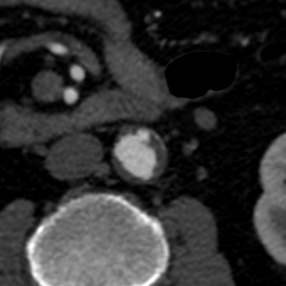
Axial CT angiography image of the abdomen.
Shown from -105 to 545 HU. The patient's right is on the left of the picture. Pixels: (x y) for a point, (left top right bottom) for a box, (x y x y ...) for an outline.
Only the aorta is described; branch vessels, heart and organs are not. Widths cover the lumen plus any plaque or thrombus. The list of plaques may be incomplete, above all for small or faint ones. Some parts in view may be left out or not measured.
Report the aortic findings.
[{"segment": "abdominal aorta", "location": "(115 129 162 181)", "finding": "not aneurysmal, dissected or narrowed", "patent lumen": "outline (139 131 146 132 146 139 141 143 153 150 155 160 152 171 145 177 133 174 115 153 117 146 128 135 136 136), about 330 HU", "non-calcified plaque or thrombus": "(120 165), on the right posterior side; (133 132), on the anterior side; outline (148 130 162 143 162 162 157 169 154 168 154 150 143 144), along the left wall"}]